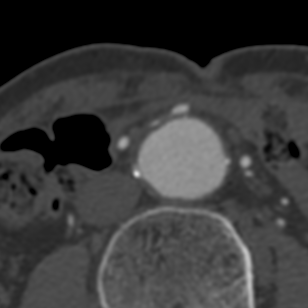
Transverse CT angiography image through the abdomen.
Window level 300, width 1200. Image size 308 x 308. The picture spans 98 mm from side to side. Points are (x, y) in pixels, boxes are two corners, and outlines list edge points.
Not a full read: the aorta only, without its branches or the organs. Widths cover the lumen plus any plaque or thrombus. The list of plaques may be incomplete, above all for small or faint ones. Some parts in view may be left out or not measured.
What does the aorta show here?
Abdominal aorta outline (171, 113) (197, 113) (205, 117) (216, 126) (229, 149) (227, 178) (212, 196) (203, 200) (164, 200) (148, 192) (131, 171) (131, 146) (139, 130) (146, 123): aneurysm, 32 x 29 mm. Lumen: outline (177, 114) (203, 121) (218, 136) (227, 158) (228, 165) (220, 183) (195, 198) (162, 196) (141, 177) (138, 161) (141, 145). Non-calcified wall material: (148, 129), on the right anterior side, near 40 HU. Calcified plaque: (136, 173), on the right side.